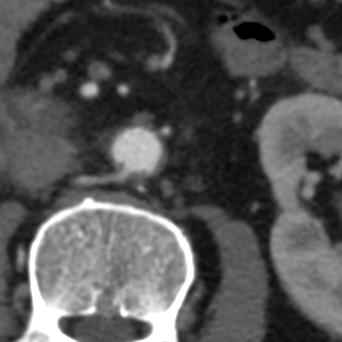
Transverse CT angiography image through the abdomen.
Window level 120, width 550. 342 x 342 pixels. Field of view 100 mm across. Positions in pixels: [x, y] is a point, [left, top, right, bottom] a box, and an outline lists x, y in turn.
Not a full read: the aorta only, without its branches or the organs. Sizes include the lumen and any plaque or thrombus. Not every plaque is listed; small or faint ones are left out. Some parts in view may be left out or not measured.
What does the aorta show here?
Abdominal aorta [108, 122, 167, 178]: no aneurysm, dissection or stenosis, measuring 18 by 15 mm. Contrast-filled lumen: [132, 151], about 260 HU. Non-calcified wall material: [161, 161], on the left side.